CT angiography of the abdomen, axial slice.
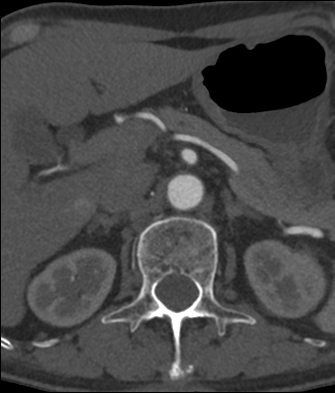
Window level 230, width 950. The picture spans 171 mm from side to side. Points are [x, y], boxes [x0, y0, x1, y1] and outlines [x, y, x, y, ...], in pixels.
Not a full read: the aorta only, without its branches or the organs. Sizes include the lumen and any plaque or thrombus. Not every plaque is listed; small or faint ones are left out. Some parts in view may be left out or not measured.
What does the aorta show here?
Abdominal aorta [169, 176, 201, 207]: not aneurysmal, dissected or narrowed, diameter about 17 mm.